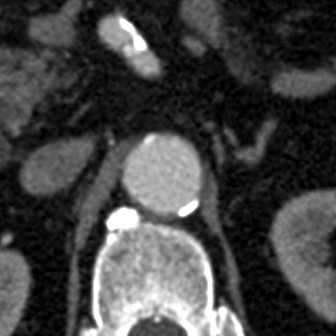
CT angiography of the aorta, axial slice.
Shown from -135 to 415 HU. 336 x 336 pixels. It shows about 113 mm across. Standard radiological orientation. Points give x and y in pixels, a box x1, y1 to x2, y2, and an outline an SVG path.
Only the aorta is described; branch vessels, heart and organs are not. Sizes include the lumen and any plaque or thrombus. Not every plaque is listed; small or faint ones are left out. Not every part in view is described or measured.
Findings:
Aorta outline M147 135L178 137L195 152L199 164V190L197 206L191 212L183 216L158 214L128 192L124 184V164L128 154Z: no aneurysm, dissection or stenosis, diameter about 27 mm. Calcified plaque: (x=186, y=210), on the left posterior side.
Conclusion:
No aneurysm, dissection or stenosis here. Aortic wall calcification.